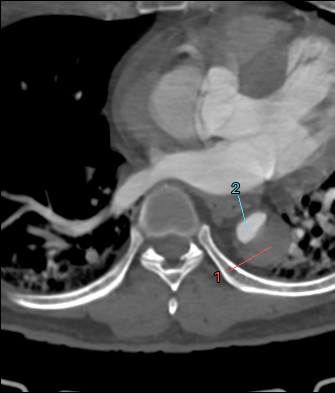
CT angiogram of the chest, axial slice.
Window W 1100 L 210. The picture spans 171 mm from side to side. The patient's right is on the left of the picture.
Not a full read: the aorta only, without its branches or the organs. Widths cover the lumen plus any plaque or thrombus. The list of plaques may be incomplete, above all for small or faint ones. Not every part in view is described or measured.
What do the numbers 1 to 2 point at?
1. False lumen of the descending thoracic aorta.
2. True lumen of the descending thoracic aorta.
Dissection of the descending thoracic aorta.